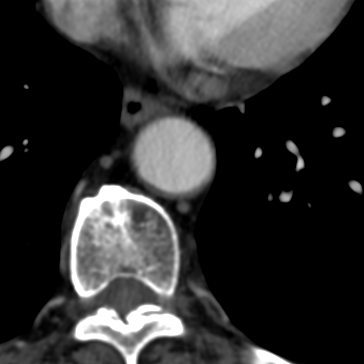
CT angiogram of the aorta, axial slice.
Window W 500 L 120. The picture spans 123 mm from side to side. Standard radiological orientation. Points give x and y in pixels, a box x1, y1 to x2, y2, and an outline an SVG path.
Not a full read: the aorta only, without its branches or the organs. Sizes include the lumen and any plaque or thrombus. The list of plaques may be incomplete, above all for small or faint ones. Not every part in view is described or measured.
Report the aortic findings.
Aorta x1=136 y1=119 x2=210 y2=191: single lumen, without aneurysm or stenosis, 26 x 24 mm.